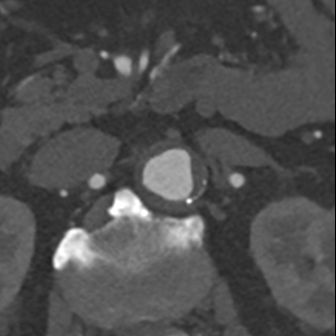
CT angiogram of the abdomen, axial slice.
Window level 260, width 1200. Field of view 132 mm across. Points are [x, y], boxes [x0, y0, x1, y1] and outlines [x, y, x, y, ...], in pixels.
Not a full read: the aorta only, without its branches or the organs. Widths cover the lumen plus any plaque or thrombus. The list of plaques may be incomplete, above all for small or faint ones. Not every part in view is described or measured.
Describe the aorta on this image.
Abdominal aorta outline [160, 145, 182, 145, 197, 157, 204, 184, 190, 203, 160, 203, 145, 191, 142, 185, 142, 163]: single lumen, without aneurysm or stenosis, about 24 mm across. Lumen: [169, 175], near 420 HU. Non-calcified wall material: outline [146, 187, 174, 202, 160, 203, 154, 200, 145, 191], on the right posterior side; outline [160, 145, 182, 145, 197, 157, 202, 176, 195, 193, 190, 192, 193, 188, 189, 165, 191, 158, 183, 149, 169, 149, 147, 162, 144, 160], along the left anterior wall. Calcified plaque: [189, 201], on the left posterior side.